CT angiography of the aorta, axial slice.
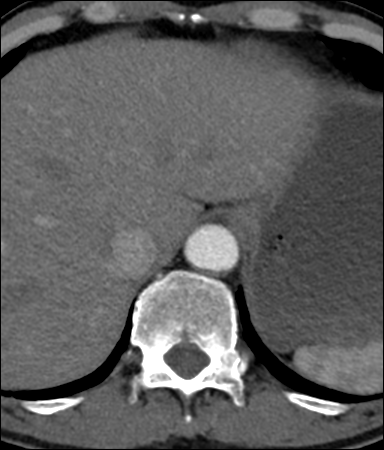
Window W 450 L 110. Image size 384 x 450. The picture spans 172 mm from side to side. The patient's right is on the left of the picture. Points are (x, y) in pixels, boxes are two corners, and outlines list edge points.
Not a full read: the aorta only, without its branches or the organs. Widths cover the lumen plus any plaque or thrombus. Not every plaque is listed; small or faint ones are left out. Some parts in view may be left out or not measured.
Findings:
Aorta (185, 225)-(237, 270): not aneurysmal, dissected or narrowed, measuring 24 by 20 mm. Patent lumen: about 240 HU.
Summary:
No aneurysm, dissection or stenosis here.